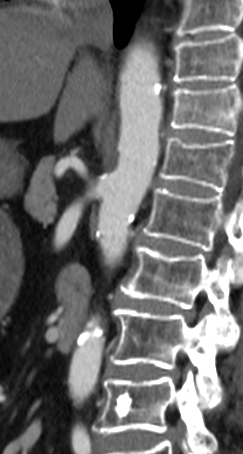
CT angiogram of the abdomen, sagittal view.
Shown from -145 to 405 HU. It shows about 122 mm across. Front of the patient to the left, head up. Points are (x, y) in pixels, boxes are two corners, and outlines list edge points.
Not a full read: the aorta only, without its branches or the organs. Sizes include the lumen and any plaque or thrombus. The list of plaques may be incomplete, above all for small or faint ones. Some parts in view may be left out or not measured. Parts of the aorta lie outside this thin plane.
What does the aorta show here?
Aorta from the diaphragm to the abdominal part: outline (137, 44) (150, 46) (157, 59) (161, 101) (159, 151) (157, 165) (129, 226) (125, 247) (118, 260) (106, 262) (103, 248) (95, 237) (99, 232) (102, 179) (118, 165) (121, 134) (119, 77) (130, 49)
- finding: no aneurysm, dissection or stenosis
- size: up to about 21 mm wide on this picture
- wall calcification: (98, 233); (103, 177); (131, 218); (158, 85)
Abdominal aorta: (68, 319)-(107, 398)
- finding: not aneurysmal, dissected or narrowed
- size: up to about 14 mm wide on this picture
- wall calcification: (81, 338); (97, 332)